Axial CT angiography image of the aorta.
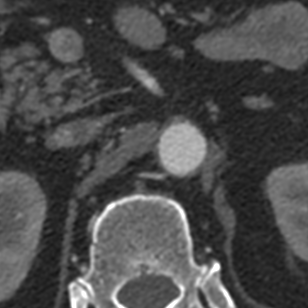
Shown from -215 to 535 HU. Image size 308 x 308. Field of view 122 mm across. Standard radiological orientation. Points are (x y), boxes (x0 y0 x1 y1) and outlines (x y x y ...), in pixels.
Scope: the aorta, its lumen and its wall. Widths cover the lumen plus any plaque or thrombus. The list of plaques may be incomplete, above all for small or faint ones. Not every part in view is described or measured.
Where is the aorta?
Outline (178 125 189 125 204 140 201 160 185 173 171 171 163 163 159 152 161 137 172 126).
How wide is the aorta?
About 19 mm across.
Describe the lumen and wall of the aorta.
Contrast-filled lumen: near 290 HU.
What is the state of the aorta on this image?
Single lumen, without aneurysm or stenosis.